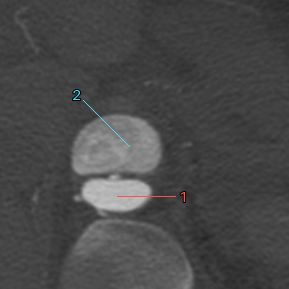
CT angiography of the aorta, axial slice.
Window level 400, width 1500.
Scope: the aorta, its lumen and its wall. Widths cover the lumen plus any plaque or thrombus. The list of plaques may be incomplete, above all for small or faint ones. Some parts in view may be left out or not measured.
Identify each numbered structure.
1. True lumen of the aorta.
2. False lumen of the aorta.
Dissection of the aorta.